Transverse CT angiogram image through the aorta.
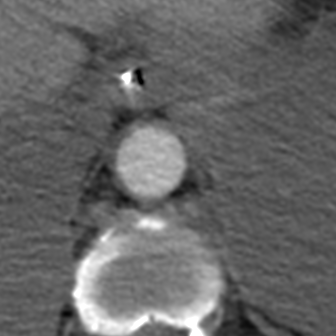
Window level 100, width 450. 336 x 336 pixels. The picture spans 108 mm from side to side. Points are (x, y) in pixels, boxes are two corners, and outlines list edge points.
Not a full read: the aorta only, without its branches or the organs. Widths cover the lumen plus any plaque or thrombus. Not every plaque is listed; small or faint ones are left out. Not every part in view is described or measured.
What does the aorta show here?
Aorta outline (135, 126) (159, 126) (173, 132) (184, 147) (184, 170) (178, 183) (154, 198) (133, 193) (116, 170) (116, 152): single lumen, without aneurysm or stenosis, measuring 23 by 22 mm.